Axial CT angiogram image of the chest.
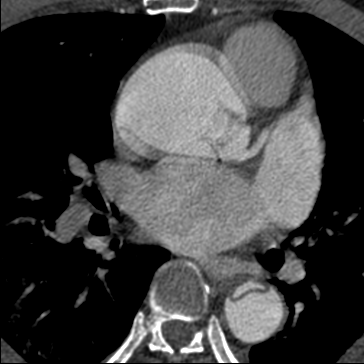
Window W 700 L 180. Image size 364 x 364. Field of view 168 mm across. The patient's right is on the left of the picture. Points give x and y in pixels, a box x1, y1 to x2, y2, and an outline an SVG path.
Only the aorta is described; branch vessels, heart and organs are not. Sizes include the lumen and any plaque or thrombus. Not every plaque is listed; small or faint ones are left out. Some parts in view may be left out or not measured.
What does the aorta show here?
Ascending aorta x1=116 y1=48 x2=262 y2=160: aneurysm, about 49 mm wide, cut at a slant. Patent lumen: near 290 HU.
Descending thoracic aorta x1=225 y1=281 x2=282 y2=341: dissected, with a true and a false lumen, diameter about 27 mm. True lumen: outline M247 281H254L260 284L261 288L248 289L233 297L234 291Z, on the anterior side, near 290 HU. False lumen: (x=255, y=317), about 310 HU.